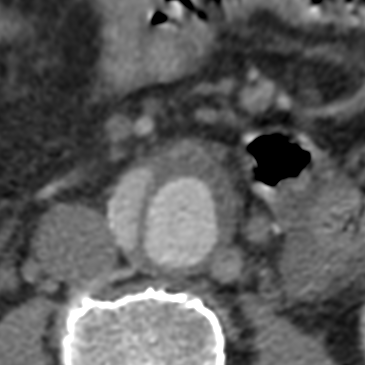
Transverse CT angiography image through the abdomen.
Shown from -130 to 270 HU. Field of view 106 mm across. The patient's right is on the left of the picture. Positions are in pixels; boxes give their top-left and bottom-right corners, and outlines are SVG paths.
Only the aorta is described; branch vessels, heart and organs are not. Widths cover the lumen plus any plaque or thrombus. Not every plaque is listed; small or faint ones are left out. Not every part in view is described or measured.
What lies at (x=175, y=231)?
False lumen of the abdominal aorta.
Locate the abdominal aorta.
Outline M175 152L198 154L217 171L229 194V228L215 256L203 266L191 271H155L143 266L117 243L108 224V207L129 173L148 168Z.
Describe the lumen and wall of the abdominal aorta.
True lumen: outline M140 168L150 170V181L139 201L134 245L125 250L110 229L109 223L115 217L110 201L122 180Z, along the right wall, about 120 HU. False lumen: outline M180 177H193L208 185L217 240L201 261L191 257L189 266L167 267L163 262L157 264L145 250V221L147 212L154 210L151 198L162 186H173Z, near 140 HU. Non-calcified wall material: (x=178, y=166), on the left anterior side, about 30 HU.
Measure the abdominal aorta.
Diameter about 35 mm.
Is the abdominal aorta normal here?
Dissected, with a true and a false lumen.